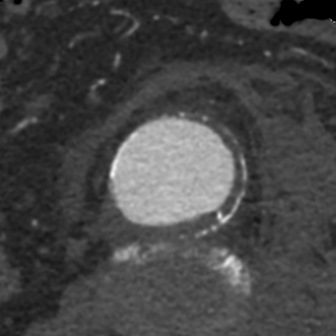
CT angiography of the abdomen, axial slice.
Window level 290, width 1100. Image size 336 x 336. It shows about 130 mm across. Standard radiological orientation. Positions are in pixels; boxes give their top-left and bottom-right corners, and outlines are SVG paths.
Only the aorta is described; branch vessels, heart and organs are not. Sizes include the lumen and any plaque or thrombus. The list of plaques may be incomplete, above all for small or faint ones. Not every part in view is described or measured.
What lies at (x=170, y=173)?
Lumen of the abdominal aorta.
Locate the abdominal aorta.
Outline M175 111L198 112L209 116L231 133L242 153L245 182L235 211L214 236L188 248L162 250L139 243L120 227L109 207L106 180L111 159L130 133L160 114Z.
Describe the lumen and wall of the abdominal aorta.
Lumen: outline M180 112L218 134L228 147L235 168L230 194L214 210L193 220L170 226L132 222L115 205L109 188L115 183L120 156L127 142L139 135V126L166 117L179 118Z. Non-calcified plaque or thrombus: outline M107 189L110 190L114 205L132 223L143 227H170L213 212L215 220L212 224L201 226L198 231H192L187 236L198 239L210 232L215 234L199 245L175 250L143 245L129 236L113 217Z, along the posterior wall; outline M186 111L198 112L200 120L204 115L209 116L217 123L213 128L204 126L199 119L186 118Z, on the anterior side; outline M235 179L240 186L228 211L222 213L220 206L231 194Z, on the left side. Calcified plaque: (x=112, y=174), along the right anterior wall.
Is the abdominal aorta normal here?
Aneurysmal dilatation.
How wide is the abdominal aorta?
Measuring 56 by 51 mm.